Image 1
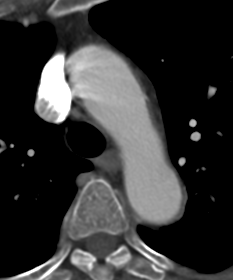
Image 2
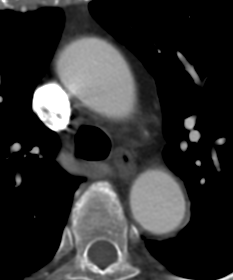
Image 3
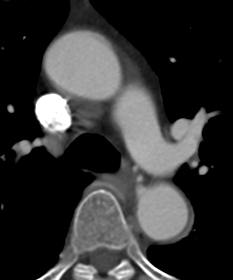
Axial CT angiogram series of the aorta from top to bottom.
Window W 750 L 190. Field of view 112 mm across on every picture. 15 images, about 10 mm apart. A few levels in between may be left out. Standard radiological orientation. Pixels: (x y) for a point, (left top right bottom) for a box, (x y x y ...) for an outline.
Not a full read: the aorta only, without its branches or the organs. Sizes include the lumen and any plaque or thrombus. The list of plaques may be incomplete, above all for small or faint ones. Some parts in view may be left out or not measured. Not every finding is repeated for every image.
Image 1. Aortic arch outline (89 45 95 45 116 55 129 69 145 97 147 116 160 142 164 163 181 183 186 193 185 210 181 217 169 224 156 224 143 218 134 209 127 195 125 163 121 146 90 113 83 100 70 92 68 59 76 51): no aneurysm, dissection or stenosis, cut lengthwise, about 27 mm wide. Non-calcified wall material: (183 206).
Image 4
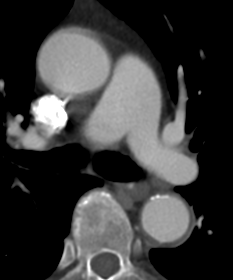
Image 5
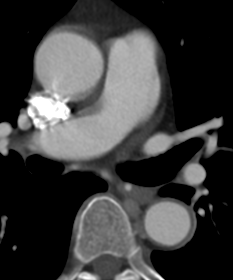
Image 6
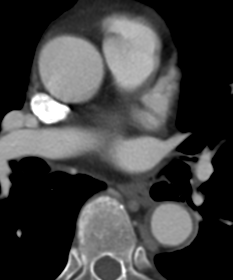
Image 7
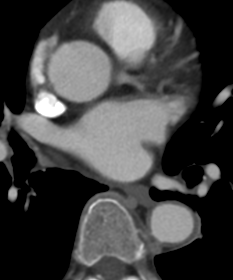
Image 7. Proximal ascending aorta outline (70 43 81 43 91 48 110 65 107 86 81 104 62 103 43 86 38 77 40 54 53 45): single lumen, without aneurysm or stenosis, about 32 mm across. Descending thoracic aorta outline (168 198 182 198 189 201 199 215 197 234 186 245 164 245 151 233 151 215 154 208): single lumen, without aneurysm or stenosis, diameter about 24 mm. Lumen: (171 223). Non-calcified wall material: (190 207), on the left side.
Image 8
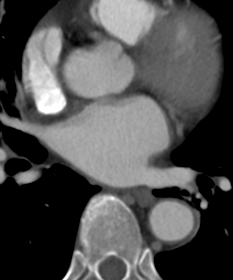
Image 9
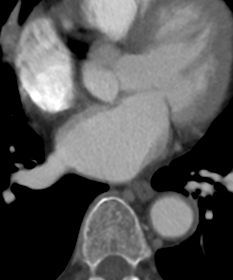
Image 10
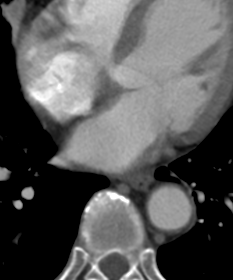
Image 10. Descending thoracic aorta outline (162 183 179 183 185 186 196 200 196 217 192 224 179 234 163 234 157 231 146 217 147 197): not aneurysmal, dissected or narrowed, diameter about 25 mm. Lumen: (169 208). Non-calcified wall material: (192 201), on the left side.
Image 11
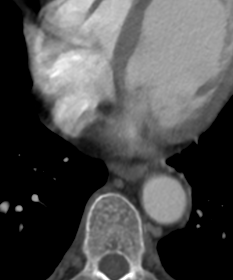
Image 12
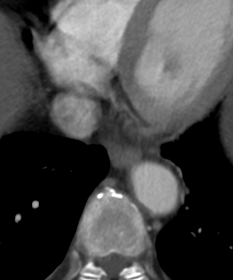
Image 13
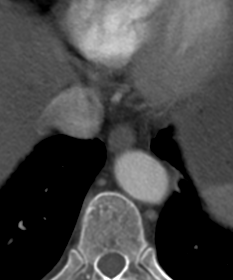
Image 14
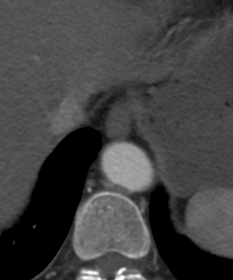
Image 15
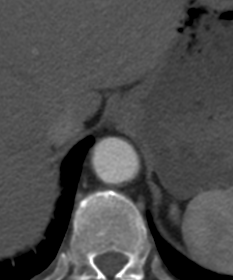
Image 13. Aorta outline (126 153 142 153 149 157 161 157 170 161 178 174 178 188 174 196 161 204 147 204 132 196 119 183 115 172 116 161): not aneurysmal, dissected or narrowed, short axis about 23 mm (oblique cut). Lumen: (142 176), on the right side. Non-calcified wall material: (172 178), on the left side.
Conclusion:
Borderline calibre of the ascending aorta, seen on image 3. No dissection or stenosis on these images. Atherosclerosis, with calcified and non-calcified wall material.